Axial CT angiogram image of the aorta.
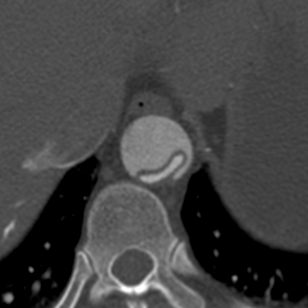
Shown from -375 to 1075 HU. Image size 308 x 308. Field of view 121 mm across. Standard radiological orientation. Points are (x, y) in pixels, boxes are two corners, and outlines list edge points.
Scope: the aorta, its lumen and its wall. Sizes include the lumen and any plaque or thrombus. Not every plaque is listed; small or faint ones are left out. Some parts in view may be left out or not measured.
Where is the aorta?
(121, 114)-(192, 183).
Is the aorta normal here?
Dissected, with a true and a false lumen.
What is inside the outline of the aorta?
True lumen: outline (175, 151) (183, 153) (185, 157) (183, 166) (176, 173) (158, 183) (144, 183) (137, 178) (137, 174) (150, 174) (164, 167) (163, 163), on the left posterior side. False lumen: (149, 142), about 380 HU.
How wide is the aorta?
About 28 mm across.